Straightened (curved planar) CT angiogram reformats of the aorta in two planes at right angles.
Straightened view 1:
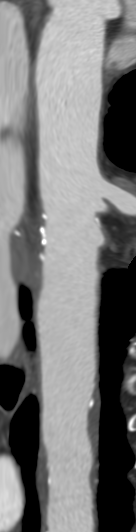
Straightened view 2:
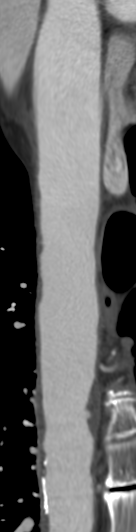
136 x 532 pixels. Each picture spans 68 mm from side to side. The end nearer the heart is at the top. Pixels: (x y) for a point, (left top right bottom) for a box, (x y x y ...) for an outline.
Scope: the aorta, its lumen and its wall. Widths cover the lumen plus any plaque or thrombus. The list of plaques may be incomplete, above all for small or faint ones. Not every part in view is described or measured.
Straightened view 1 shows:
Aorta from the ascending part to the descending thoracic part (36 0 106 531): no aneurysm, dissection or stenosis, up to about 33 mm wide on this picture. Non-calcified wall material: outline (42 443 45 444 47 454 45 467 49 470 46 476 46 485 49 488 47 531 43 531 42 502 39 492); outline (96 400 99 402 94 417 98 424 94 428 98 445 92 453 87 435 87 409 92 408); outline (93 458 96 460 94 463 96 469 94 501 91 499 88 481). Wall calcification: (44 216); (44 241); (91 403).
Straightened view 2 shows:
Aorta from the ascending part to the descending thoracic part (33 0 102 531): no aneurysm, dissection or stenosis, up to about 32 mm wide on this picture. Non-calcified wall material: (41 423); (92 406). Wall calcification: (45 462); (46 506).
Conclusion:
No aneurysm, dissection or stenosis here. Atherosclerosis, with calcified plaque and non-calcified plaque or thrombus.